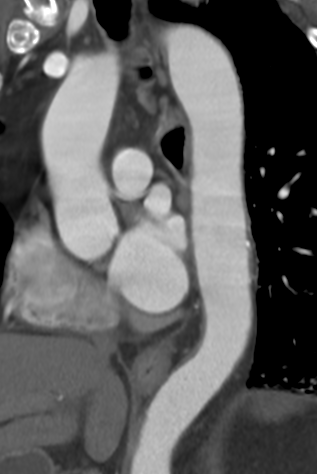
CT angiography, oblique sagittal view along the aortic arch.
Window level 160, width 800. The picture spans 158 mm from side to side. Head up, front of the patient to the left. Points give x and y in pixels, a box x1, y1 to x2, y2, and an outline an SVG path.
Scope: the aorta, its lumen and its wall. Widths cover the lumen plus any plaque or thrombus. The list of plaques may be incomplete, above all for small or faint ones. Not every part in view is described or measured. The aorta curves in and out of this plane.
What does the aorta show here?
Ascending aorta outline M109 51L117 56L118 82L98 161L106 185L112 189L109 200L120 234L105 252H71L64 246L56 222L41 131L48 108L73 59L79 55L95 56Z: no aneurysm, dissection or stenosis, up to about 32 mm wide on this picture.
Aorta from the descending thoracic part to the diaphragm outline M177 26L199 28L219 43L237 81L242 111V206L250 240V332L228 376L178 436L169 456V473H131L132 454L150 404L178 363L200 347L206 327L191 238V126L170 79L165 46V31Z: mildly dilated in the descending part, greatest width here about 31 mm.